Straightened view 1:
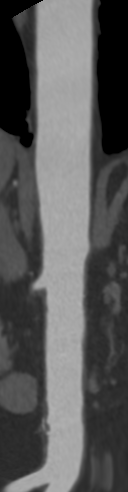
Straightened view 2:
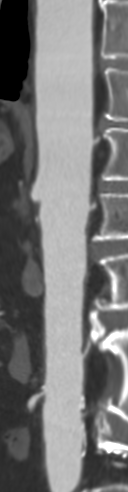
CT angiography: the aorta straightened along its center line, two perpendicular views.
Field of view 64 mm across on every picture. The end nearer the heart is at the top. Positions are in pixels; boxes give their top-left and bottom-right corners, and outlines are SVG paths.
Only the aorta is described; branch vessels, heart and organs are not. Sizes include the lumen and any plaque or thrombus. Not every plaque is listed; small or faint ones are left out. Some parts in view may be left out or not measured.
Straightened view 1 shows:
Aorta from the descending thoracic part to the abdominal part: outline M43 0H93L90 250L85 261L82 298L85 318L82 345L84 447L77 480L69 491H56L35 472L46 457L40 426L46 393V294L38 282L43 241L34 172L37 133L35 12L36 4Z
- finding: not aneurysmal, dissected or narrowed
- size: up to about 28 mm wide on this picture
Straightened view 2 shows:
Aorta from the descending thoracic part to the abdominal part: outline M34 0H93L94 146L89 195L91 210L85 229L87 265L81 321L85 354L86 446L81 476L72 491H50L44 460L45 286L41 231L37 222L39 204L32 191L38 167Z
- finding: not aneurysmal, dissected or narrowed
- size: up to about 30 mm wide on this picture
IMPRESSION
No aneurysm, dissection or stenosis here.